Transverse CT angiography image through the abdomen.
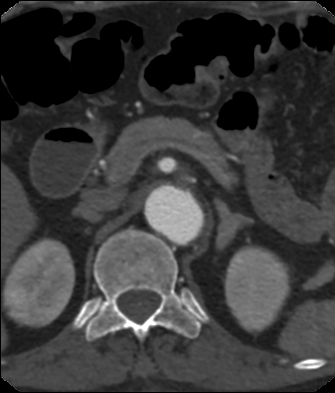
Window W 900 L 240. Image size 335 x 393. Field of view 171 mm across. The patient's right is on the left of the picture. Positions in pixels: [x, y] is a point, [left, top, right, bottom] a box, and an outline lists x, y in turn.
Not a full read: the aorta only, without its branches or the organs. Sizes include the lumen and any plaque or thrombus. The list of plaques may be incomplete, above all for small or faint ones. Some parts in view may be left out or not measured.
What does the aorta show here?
Abdominal aorta [145, 185, 202, 244]: wider than usual, short axis about 26 mm (oblique cut). Lumen: near 410 HU.